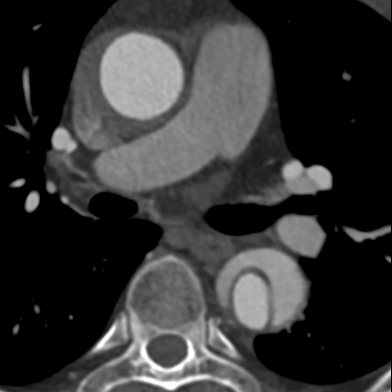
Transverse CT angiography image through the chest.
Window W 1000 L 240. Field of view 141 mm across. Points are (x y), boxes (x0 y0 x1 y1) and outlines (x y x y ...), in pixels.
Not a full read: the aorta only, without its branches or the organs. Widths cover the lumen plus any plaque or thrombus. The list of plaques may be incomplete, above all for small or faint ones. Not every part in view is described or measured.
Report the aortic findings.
Descending thoracic aorta: (220 248 303 329)
- finding: dissected, with a true and a false lumen
- size: diameter about 30 mm
- true lumen: (252 302), on the right posterior side, near 420 HU
- false lumen: (286 287), on the left anterior side, about 340 HU